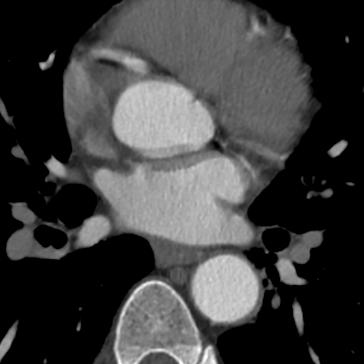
CT angiogram of the chest, axial slice.
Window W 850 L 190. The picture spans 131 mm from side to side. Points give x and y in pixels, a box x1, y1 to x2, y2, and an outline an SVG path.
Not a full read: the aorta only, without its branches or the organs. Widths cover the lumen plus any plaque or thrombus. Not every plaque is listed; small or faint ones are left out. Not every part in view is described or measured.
Aorta:
Proximal ascending aorta x1=112 y1=82 x2=212 y2=157: single lumen, without aneurysm or stenosis, short axis about 27 mm (oblique cut).
Descending aorta x1=193 y1=256 x2=257 y2=322: single lumen, without aneurysm or stenosis, measuring 24 by 23 mm.
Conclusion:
No aneurysm, dissection or stenosis here.